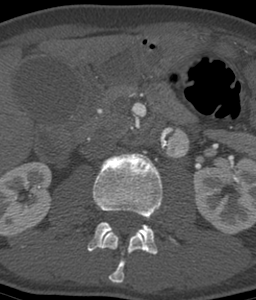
Transverse CT angiogram image through the abdomen.
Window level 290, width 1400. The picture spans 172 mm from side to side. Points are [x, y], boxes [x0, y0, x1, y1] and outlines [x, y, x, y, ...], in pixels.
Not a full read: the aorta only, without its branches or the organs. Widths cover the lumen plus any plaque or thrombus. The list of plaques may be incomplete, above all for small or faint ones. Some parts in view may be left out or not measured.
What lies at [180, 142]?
False lumen of the abdominal aorta.
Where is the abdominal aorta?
Outline [165, 128, 179, 128, 186, 135, 188, 139, 188, 149, 184, 155, 173, 157, 169, 156, 163, 150, 159, 135].
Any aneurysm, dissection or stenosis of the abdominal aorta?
Dissection.
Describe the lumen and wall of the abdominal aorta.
True lumen: [166, 131], on the right anterior side. False lumen: [180, 142], on the left posterior side, near 360 HU. Calcified plaque: [164, 144], on the right side.
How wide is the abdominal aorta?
22 x 19 mm.